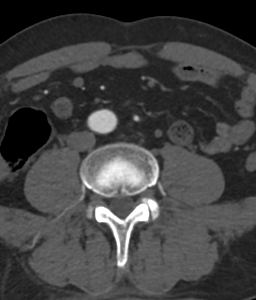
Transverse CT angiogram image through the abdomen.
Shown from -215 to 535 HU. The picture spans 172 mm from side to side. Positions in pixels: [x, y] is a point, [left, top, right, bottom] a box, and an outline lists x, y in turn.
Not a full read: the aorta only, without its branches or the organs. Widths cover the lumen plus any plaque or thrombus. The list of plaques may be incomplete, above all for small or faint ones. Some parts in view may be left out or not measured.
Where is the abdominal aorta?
[89, 110, 115, 132].
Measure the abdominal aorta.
Measuring 19 by 15 mm.
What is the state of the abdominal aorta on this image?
Single lumen, without aneurysm or stenosis.
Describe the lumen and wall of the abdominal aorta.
Lumen: near 340 HU.